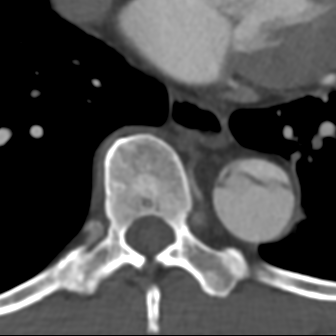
Transverse CT angiogram image through the chest.
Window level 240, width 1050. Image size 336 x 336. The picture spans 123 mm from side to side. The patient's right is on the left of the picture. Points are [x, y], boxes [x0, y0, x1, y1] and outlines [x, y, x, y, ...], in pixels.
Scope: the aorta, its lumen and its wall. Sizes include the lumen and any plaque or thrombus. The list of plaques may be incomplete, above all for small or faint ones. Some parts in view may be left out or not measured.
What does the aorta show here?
Descending thoracic aorta [214, 159, 293, 240]: dissection, with two lumens, about 29 mm across. True lumen: outline [250, 159, 266, 161, 280, 168, 287, 180, 280, 182, 278, 187, 267, 187, 267, 183, 260, 178, 242, 171, 238, 172, 238, 176, 231, 175, 236, 163], along the anterior wall, near 390 HU. False lumen: [252, 211], about 340 HU.